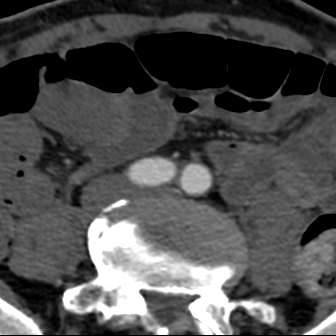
Axial CT angiography image of the lower abdomen.
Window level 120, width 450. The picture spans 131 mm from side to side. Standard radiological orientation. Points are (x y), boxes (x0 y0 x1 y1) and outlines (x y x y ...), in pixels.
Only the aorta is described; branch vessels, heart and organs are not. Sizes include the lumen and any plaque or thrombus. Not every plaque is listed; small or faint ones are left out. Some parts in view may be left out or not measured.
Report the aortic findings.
Right iliac artery: (131 158 175 184)
- finding: not aneurysmal, dissected or narrowed
- size: short axis about 11 mm (oblique cut)
- contrast-filled lumen: about 200 HU
Left iliac artery: (181 165 211 193)
- finding: single lumen, without aneurysm or stenosis
- size: about 12 mm across